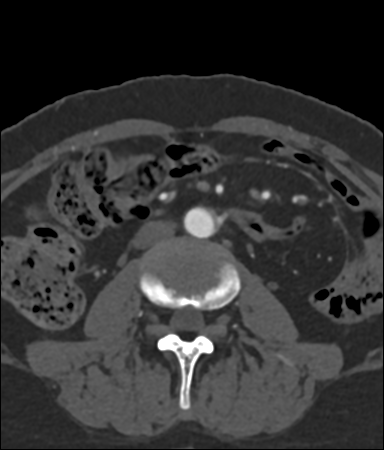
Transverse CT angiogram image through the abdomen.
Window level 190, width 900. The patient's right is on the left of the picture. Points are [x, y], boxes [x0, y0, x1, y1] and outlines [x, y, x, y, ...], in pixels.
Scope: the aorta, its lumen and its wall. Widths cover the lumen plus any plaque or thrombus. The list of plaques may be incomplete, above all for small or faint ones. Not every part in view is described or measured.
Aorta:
Abdominal aorta [185, 209, 212, 236]: no aneurysm, dissection or stenosis.
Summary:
No aneurysm, dissection or stenosis here.